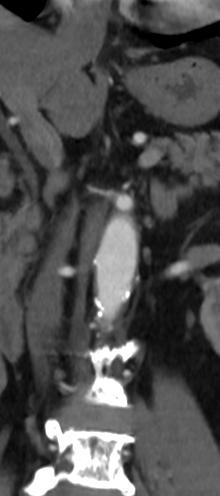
CT angiography of the abdomen, coronal view.
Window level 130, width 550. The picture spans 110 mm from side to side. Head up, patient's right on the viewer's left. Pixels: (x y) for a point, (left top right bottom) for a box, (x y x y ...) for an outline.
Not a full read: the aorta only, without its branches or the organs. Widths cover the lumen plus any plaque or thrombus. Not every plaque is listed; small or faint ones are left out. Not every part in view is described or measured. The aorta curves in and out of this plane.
Aorta:
Abdominal aorta (94 218 134 319): not aneurysmal, dissected or narrowed, up to about 18 mm wide on this picture. Wall calcification: (98 303); (127 294).
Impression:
No aneurysm, dissection or stenosis here. Atherosclerosis, with calcified plaque.